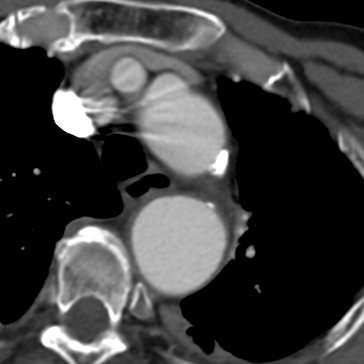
CT angiography of the upper chest, axial slice.
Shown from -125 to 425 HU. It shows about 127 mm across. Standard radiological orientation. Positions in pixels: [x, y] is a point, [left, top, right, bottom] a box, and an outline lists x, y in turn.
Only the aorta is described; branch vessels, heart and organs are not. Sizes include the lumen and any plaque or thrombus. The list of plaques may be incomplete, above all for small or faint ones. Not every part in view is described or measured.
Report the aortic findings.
Aortic arch [130, 84, 236, 295]: not aneurysmal, dissected or narrowed, seen along its length, about 32 mm in width. Non-calcified wall material: outline [203, 190, 217, 192, 225, 200, 230, 215, 228, 229, 209, 201, 195, 197]; outline [226, 140, 234, 144, 236, 158, 230, 172, 222, 177, 228, 159]. Calcified plaque: [222, 160].